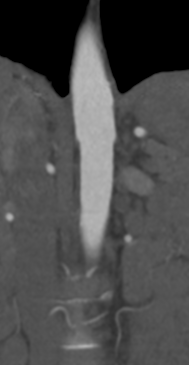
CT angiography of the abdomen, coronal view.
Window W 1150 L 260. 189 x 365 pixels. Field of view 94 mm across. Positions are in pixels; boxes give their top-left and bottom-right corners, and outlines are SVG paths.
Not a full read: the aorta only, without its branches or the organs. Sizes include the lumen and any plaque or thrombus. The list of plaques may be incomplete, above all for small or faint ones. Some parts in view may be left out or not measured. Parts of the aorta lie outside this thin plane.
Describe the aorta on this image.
Aorta from the descending thoracic part to the abdominal part x1=72 y1=32 x2=115 y2=255: not aneurysmal, dissected or narrowed, greatest width here about 20 mm.